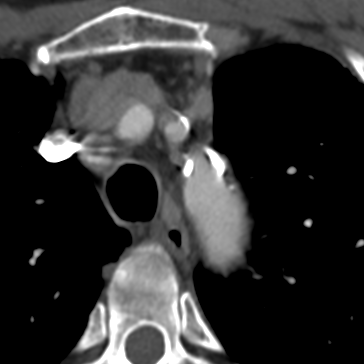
Transverse CT angiography image through the upper chest.
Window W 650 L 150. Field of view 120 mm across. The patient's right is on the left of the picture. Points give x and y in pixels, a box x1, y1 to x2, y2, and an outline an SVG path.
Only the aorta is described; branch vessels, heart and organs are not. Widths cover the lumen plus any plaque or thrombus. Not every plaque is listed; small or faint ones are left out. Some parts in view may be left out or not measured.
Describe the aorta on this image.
Aortic arch outline M207 156H218L233 179L231 200L237 210V224L233 246L228 251H216L211 246L201 220L187 206V187L197 166Z: not aneurysmal, dissected or narrowed, only partly in this plane. Patent lumen: about 240 HU. Wall calcification: (x=216, y=161).